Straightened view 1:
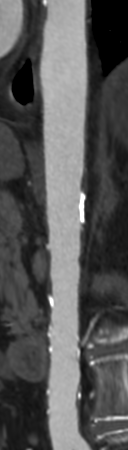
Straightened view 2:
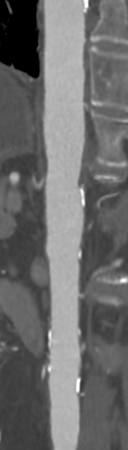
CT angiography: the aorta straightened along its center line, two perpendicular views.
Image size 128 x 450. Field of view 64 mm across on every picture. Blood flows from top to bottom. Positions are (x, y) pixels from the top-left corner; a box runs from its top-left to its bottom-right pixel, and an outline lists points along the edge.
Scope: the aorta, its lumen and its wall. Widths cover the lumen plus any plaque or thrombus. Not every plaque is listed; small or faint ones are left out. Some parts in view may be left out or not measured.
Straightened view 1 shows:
Aorta from the descending thoracic part to the abdominal part (39, 0)-(90, 449): no aneurysm, dissection or stenosis, up to about 24 mm wide on this picture. Wall calcification: (45, 1); (51, 301); (51, 349); (81, 206).
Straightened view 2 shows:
Aorta from the descending thoracic part to the abdominal part (43, 0)-(88, 449): no aneurysm, dissection or stenosis, greatest width here about 20 mm. Wall calcification: (77, 388); (82, 201); (85, 0).
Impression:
No aneurysm, dissection or stenosis here. Atherosclerosis, with aortic wall calcification.